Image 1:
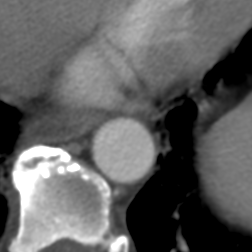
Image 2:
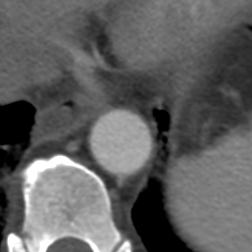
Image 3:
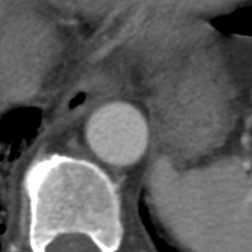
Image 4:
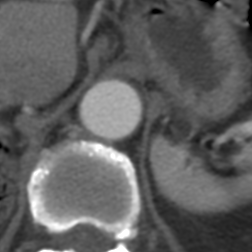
Axial CT angiogram series of the aorta from top to bottom.
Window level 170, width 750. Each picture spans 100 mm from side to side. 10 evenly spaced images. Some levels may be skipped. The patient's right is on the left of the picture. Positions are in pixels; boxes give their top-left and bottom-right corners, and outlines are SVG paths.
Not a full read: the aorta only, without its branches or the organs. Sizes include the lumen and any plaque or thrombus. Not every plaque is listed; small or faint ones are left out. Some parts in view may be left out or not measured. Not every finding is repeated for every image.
Image 2. Descending thoracic aorta outline M110 111H129L138 116L146 124L151 138L148 158L129 174H117L107 169L91 150L93 126Z: not aneurysmal, dissected or narrowed, measuring 26 by 24 mm.
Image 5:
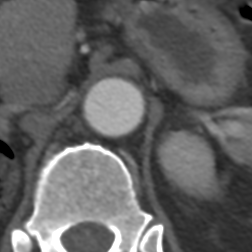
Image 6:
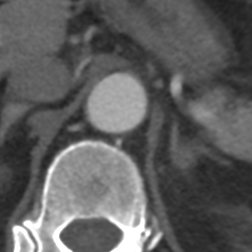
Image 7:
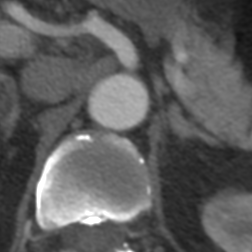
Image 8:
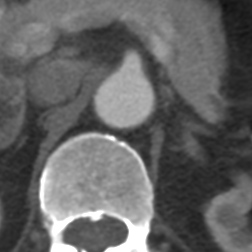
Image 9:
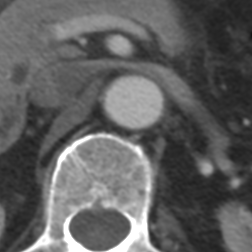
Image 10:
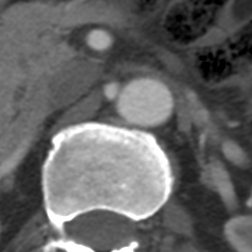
Image 5. Aorta outline M103 79L129 82L143 99V113L139 122L131 130L119 135L101 133L85 115L86 96Z: not aneurysmal, dissected or narrowed, 24 x 23 mm.
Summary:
No aneurysm, dissection or stenosis on these images.